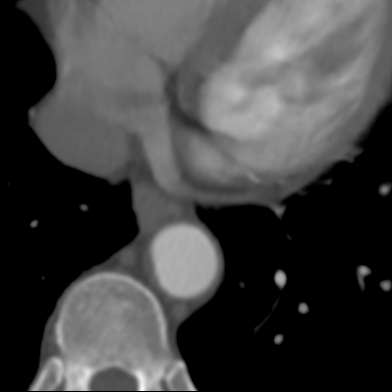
Transverse CT angiography image through the chest.
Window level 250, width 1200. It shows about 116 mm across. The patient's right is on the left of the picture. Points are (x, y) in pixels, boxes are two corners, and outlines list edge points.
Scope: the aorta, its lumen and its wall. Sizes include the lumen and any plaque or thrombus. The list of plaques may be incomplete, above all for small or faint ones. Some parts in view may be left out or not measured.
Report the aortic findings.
Descending aorta outline (171, 225) (196, 227) (215, 248) (215, 275) (194, 296) (169, 294) (143, 268) (146, 246): no aneurysm, dissection or stenosis, about 22 mm across. Non-calcified wall material: (148, 264), on the right side, about 50 HU.